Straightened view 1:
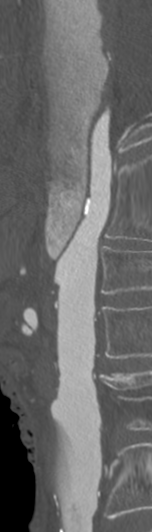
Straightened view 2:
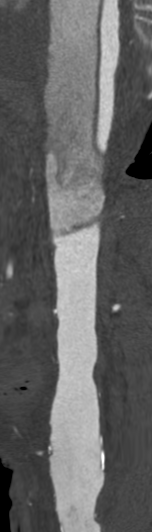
Straightened (curved planar) CT angiography reformats of the aorta in two planes at right angles.
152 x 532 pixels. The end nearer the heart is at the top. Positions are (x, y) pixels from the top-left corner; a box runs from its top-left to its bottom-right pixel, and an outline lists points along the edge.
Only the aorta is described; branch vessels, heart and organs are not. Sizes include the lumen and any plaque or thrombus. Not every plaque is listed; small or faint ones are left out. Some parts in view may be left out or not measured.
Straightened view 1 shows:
Aorta from the descending thoracic part to the diaphragm (39, 0)-(114, 267): dissection, with two lumens. True lumen: outline (106, 107) (110, 110) (108, 146) (113, 172) (109, 189) (109, 212) (99, 236) (98, 258) (95, 261) (61, 266) (57, 264) (57, 260) (75, 235) (75, 230) (84, 217) (83, 213) (90, 210) (92, 201) (92, 195) (89, 193) (90, 146) (92, 143) (90, 138) (94, 124), near 710 HU. False lumen: outline (45, 0) (97, 0) (102, 17) (99, 31) (101, 50) (109, 68) (100, 92) (100, 103) (87, 131) (87, 189) (83, 210) (71, 237) (55, 259) (49, 257) (45, 246) (48, 192) (55, 175) (49, 149) (53, 104) (42, 63) (47, 28), near 380 HU. Non-calcified plaque or thrombus: outline (41, 4) (44, 6) (46, 20) (45, 32) (42, 34) (40, 33) (42, 21) (39, 15); outline (48, 120) (51, 121) (48, 149) (52, 159) (53, 170) (51, 172) (54, 174) (53, 179) (49, 182) (46, 180) (47, 174) (44, 169) (47, 158) (44, 149) (47, 140) (43, 135); outline (98, 0) (111, 0) (113, 8) (112, 17) (107, 23) (109, 33) (106, 39) (111, 42) (106, 53) (102, 50) (103, 41) (100, 31) (103, 17) (98, 9). Calcified plaque: (87, 208).
Abdominal aorta (44, 261)-(103, 531): no dissection or stenosis seen. Non-calcified plaque or thrombus: outline (53, 421) (57, 423) (60, 432) (57, 495) (54, 495) (50, 488) (51, 483) (46, 477) (48, 473) (45, 469) (49, 459), near 120 HU. Calcified plaque: (61, 531).
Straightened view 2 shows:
Aorta from the descending thoracic part to the diaphragm (38, 0)-(120, 273): dissection, with two lumens. True lumen: (80, 246); (109, 38). False lumen: (76, 183), about 380 HU. Non-calcified plaque or thrombus: (45, 17); (46, 130).
Abdominal aorta (44, 256)-(104, 531): no dissection or stenosis seen. Calcified plaque: (102, 457).
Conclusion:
Dissection of the descending aorta. Calcified and non-calcified wall material.